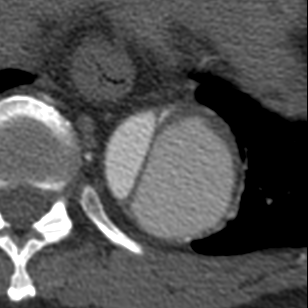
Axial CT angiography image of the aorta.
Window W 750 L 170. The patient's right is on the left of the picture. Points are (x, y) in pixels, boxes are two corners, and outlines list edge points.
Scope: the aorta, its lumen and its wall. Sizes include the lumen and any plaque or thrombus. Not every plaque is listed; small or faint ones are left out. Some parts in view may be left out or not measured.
FINDINGS
Aorta (105, 109)-(232, 241): dissection, with two lumens. True lumen: outline (141, 111) (157, 115) (153, 136) (149, 138) (154, 143) (142, 154) (129, 195) (119, 200) (107, 184) (105, 152) (125, 119), on the right anterior side. False lumen: (178, 189), along the left posterior wall, about 200 HU.
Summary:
Dissection of the aorta.